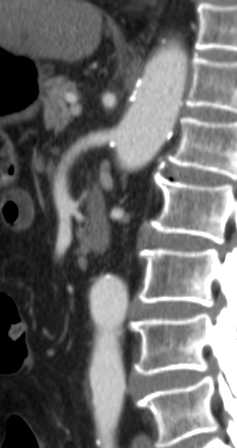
Sagittal CT angiogram reformat of the abdominal aorta.
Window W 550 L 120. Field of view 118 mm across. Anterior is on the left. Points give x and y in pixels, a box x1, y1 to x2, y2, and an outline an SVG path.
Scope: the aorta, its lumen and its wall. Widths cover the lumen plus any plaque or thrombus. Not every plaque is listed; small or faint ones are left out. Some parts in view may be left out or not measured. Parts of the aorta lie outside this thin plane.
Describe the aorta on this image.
Aorta from the diaphragm to the abdominal part outline M169 46H175L183 52L185 57L181 105L173 120L171 136L164 140L144 163L135 167H127L123 164L117 148L110 144L116 137L117 125L133 104L130 96L138 78L144 74L146 66L154 56Z: no aneurysm, dissection or stenosis, up to about 24 mm wide on this picture. Calcified plaque: (x=112, y=144); (x=132, y=98); (x=138, y=83); (x=169, y=135).
Abdominal aorta x1=82 y1=271 x2=127 y2=426: not aneurysmal, dissected or narrowed, up to about 20 mm wide on this picture. Non-calcified wall material: outline M89 364L91 365L89 368L91 402H87L82 386L85 370Z; (x=95, y=332); (x=120, y=275).